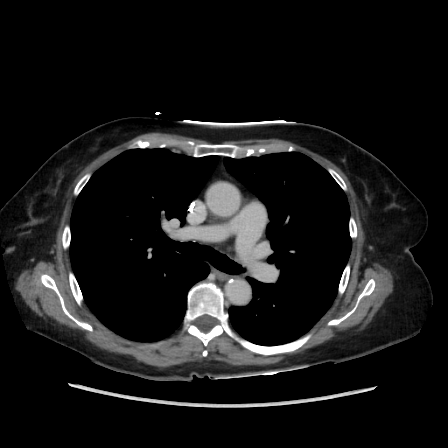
Axial CT image of the chest.
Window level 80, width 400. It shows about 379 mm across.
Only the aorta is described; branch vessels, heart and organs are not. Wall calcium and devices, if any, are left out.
In view: ascending aorta and descending thoracic aorta.
Impression:
Contrast-enhanced, venous phase. Attenuation in the aorta is near 140 HU. No aneurysm or dissection.